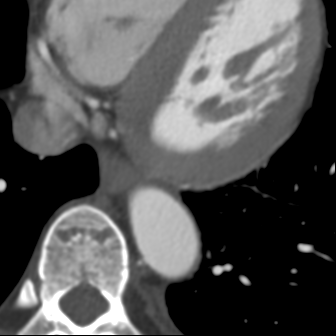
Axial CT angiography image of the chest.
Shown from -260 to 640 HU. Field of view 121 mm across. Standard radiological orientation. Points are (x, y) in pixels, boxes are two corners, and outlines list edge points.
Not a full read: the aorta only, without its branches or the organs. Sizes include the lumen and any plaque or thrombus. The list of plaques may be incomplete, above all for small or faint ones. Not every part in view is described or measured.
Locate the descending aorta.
Outline (140, 187) (156, 187) (168, 193) (181, 205) (194, 225) (197, 255) (192, 266) (180, 276) (164, 276) (141, 259) (130, 220) (130, 197).
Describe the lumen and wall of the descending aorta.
Patent lumen: near 400 HU.
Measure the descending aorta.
Short axis about 22 mm (oblique cut).
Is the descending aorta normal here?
Not aneurysmal, dissected or narrowed.